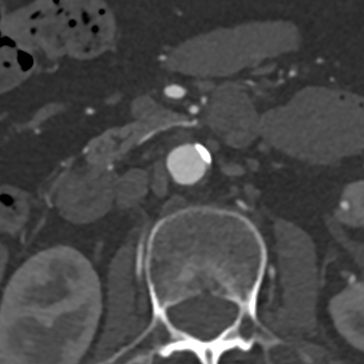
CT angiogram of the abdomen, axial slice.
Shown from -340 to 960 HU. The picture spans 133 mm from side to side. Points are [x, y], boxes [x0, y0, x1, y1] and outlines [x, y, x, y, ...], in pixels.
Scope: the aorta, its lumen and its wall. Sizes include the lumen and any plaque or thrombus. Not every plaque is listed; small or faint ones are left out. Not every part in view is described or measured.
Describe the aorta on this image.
Abdominal aorta: [167, 142, 210, 185]
- finding: no aneurysm, dissection or stenosis
- size: measuring 17 by 15 mm
- lumen: outline [186, 142, 193, 145, 193, 150, 207, 166, 204, 174, 191, 185, 174, 179, 167, 169, 167, 155]
- wall calcification: [205, 155], along the left anterior wall